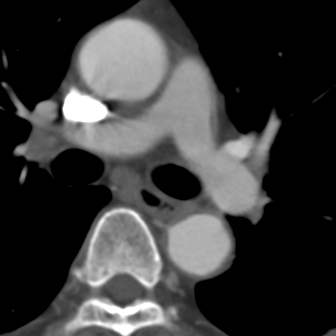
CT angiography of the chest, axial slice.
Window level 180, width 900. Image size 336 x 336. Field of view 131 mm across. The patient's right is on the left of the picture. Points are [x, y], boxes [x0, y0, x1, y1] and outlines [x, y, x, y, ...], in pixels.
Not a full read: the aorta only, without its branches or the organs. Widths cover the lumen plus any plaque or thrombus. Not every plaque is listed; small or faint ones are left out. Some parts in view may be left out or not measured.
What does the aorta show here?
Ascending aorta: outline [116, 21, 140, 22, 148, 26, 160, 42, 163, 71, 156, 85, 142, 97, 108, 97, 104, 93, 97, 93, 83, 77, 80, 53, 85, 43, 95, 33]
- finding: no aneurysm, dissection or stenosis
- size: diameter about 32 mm
- patent lumen: about 360 HU
Descending aorta: outline [198, 214, 216, 218, 228, 240, 227, 251, 218, 265, 204, 274, 183, 268, 169, 252, 169, 230]
- finding: no aneurysm, dissection or stenosis
- size: 23 x 23 mm